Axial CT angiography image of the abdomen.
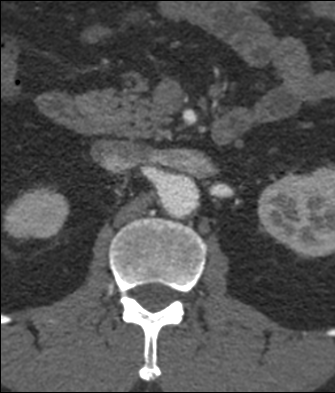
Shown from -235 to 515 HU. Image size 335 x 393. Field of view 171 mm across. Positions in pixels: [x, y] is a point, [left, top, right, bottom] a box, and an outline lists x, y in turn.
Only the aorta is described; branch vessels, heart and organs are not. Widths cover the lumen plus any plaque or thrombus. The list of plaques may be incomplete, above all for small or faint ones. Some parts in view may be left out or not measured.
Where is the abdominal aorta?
Outline [159, 174, 188, 177, 194, 183, 197, 190, 197, 211, 193, 216, 180, 218, 168, 211, 157, 193, 155, 178].
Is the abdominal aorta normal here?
Single lumen, without aneurysm or stenosis.
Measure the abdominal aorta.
About 19 mm wide, cut at a slant.
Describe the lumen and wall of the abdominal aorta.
Patent lumen: about 310 HU. Non-calcified wall material: [192, 213], on the left posterior side, near 60 HU.